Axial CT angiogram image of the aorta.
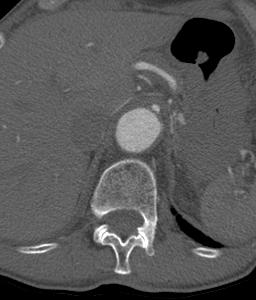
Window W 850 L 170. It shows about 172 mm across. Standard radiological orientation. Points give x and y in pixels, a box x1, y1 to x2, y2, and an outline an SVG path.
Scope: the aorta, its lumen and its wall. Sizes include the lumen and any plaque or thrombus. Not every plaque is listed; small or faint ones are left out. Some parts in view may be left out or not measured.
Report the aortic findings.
[{"segment": "aorta", "location": "outline M136 108L154 110L156 112V117L160 121V127L158 135L149 146L140 151H130L124 149L119 144L116 137V129L120 118L128 111Z", "finding": "no aneurysm, dissection or stenosis", "size": "short axis about 27 mm (oblique cut)"}]